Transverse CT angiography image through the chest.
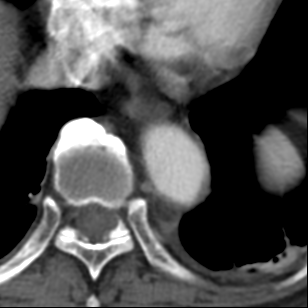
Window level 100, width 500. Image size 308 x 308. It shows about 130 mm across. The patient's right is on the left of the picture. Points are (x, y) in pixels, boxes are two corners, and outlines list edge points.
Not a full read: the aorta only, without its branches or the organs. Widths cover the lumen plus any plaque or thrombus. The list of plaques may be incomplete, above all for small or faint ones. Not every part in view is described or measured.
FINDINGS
Descending aorta (145, 128)-(204, 201): not aneurysmal, dissected or narrowed, about 23 mm wide, cut at a slant. Lumen: near 230 HU.
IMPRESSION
No aneurysm, dissection or stenosis here.